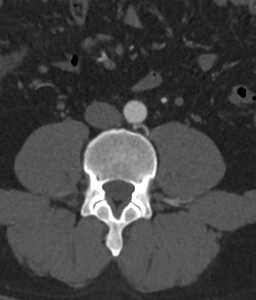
Axial CT angiography image of the abdomen.
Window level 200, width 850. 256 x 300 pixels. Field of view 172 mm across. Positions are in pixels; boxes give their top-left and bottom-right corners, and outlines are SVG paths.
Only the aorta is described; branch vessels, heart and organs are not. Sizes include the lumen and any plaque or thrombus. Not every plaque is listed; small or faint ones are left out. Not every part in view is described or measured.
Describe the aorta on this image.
Abdominal aorta x1=124 y1=101 x2=145 y2=122: normal, measuring 15 by 15 mm.